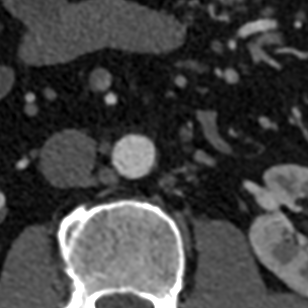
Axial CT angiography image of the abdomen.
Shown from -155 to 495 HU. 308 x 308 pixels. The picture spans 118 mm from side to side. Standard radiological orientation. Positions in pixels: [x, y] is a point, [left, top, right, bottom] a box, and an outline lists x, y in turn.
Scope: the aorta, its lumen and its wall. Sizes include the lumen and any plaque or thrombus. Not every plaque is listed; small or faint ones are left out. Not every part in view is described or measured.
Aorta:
Abdominal aorta outline [128, 136, 141, 136, 153, 146, 153, 161, 140, 176, 123, 174, 114, 163, 117, 144]: no aneurysm, dissection or stenosis, measuring 16 by 15 mm.
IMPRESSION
No aneurysm, dissection or stenosis here.